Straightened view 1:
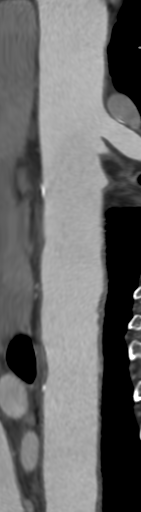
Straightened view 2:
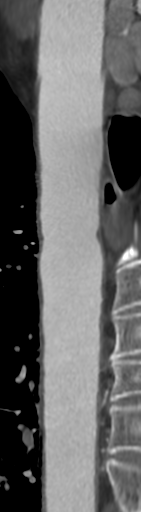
CT angiography: the aorta straightened along its center line, two perpendicular views.
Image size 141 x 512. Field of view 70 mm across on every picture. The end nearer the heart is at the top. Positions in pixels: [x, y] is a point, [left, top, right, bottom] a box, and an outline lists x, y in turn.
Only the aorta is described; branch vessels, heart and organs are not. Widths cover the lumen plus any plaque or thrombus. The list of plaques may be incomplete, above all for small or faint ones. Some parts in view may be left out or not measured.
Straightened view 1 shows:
Aorta from the ascending part to the descending thoracic part: [37, 0, 114, 511]
- finding: mildly dilated in the descending part
- size: up to about 34 mm wide on this picture
- wall calcification: [43, 190]
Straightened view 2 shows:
Aorta from the ascending part to the descending thoracic part: [37, 0, 104, 511]
- finding: mild dilatation in the descending part
- size: up to about 32 mm wide on this picture
Conclusion:
Mild dilatation of the descending aorta. Atherosclerosis, with aortic wall calcification.